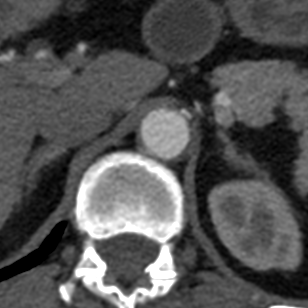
Transverse CT angiogram image through the aorta.
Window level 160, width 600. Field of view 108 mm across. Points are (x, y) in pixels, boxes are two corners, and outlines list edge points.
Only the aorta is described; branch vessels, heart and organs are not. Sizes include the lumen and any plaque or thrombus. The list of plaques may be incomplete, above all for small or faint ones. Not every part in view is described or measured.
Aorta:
Aorta (141, 112)-(188, 156): single lumen, without aneurysm or stenosis, 17 x 16 mm.
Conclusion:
No aneurysm, dissection or stenosis here.